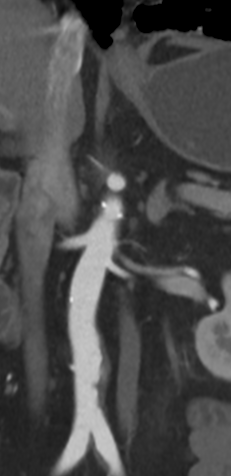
CT angiogram of the abdomen, coronal view.
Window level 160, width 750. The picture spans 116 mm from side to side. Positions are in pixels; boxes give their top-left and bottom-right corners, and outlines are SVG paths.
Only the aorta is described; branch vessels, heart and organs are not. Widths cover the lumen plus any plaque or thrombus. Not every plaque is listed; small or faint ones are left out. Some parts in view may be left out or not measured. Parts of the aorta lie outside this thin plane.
Aorta:
Abdominal aorta outline M105 195L116 198L124 207L122 215L115 220L111 264L103 272L93 317L97 339L106 355L107 370L103 406L98 408L111 436H71L76 420V373L69 331L71 298L68 292L86 249L80 238L103 214L100 198Z: not aneurysmal, dissected or narrowed, up to about 16 mm wide on this picture. Non-calcified plaque or thrombus: outline M102 351L106 355L107 381L102 395L103 405L99 406L95 385L100 377Z.
Conclusion:
No aneurysm, dissection or stenosis here. Atherosclerosis, with non-calcified plaque or thrombus.